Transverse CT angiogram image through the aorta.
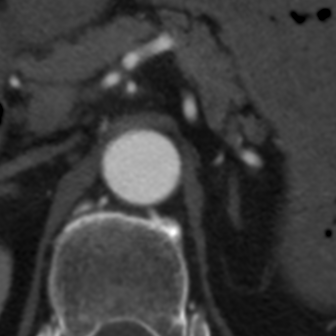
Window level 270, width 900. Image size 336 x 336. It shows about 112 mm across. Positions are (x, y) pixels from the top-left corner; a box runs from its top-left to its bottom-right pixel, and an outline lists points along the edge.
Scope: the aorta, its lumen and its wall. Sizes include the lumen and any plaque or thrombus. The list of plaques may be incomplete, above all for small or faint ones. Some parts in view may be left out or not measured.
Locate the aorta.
Outline (128, 131) (154, 131) (162, 135) (179, 156) (179, 178) (175, 186) (167, 196) (147, 205) (130, 203) (119, 196) (103, 174) (103, 154) (107, 146).
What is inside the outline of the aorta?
Lumen: near 440 HU.
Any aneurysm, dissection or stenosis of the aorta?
Normal.
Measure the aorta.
Diameter about 25 mm.